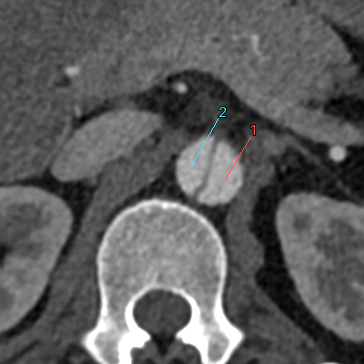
CT angiogram of the abdomen, axial slice.
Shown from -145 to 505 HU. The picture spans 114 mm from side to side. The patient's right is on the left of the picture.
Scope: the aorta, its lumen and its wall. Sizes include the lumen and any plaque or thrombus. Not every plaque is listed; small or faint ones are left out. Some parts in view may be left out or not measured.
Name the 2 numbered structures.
1. False lumen of the abdominal aorta.
2. True lumen of the abdominal aorta.
Dissection of the abdominal aorta.